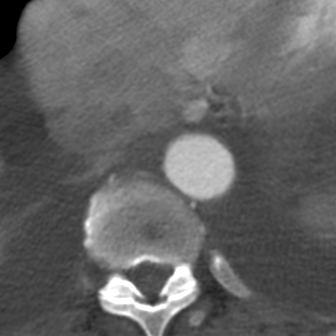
CT angiography of the aorta, axial slice.
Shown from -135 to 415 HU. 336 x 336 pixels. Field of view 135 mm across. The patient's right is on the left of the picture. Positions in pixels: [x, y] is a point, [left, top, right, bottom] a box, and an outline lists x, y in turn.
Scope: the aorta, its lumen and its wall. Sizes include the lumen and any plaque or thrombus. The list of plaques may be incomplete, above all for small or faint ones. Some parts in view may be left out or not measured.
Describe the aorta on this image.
[{"segment": "aorta", "location": "outline [185, 135, 211, 137, 231, 156, 232, 178, 222, 193, 210, 198, 194, 198, 170, 181, 165, 171, 167, 152]", "finding": "not aneurysmal, dissected or narrowed", "size": "diameter about 27 mm", "contrast-filled lumen": "about 270 HU"}]